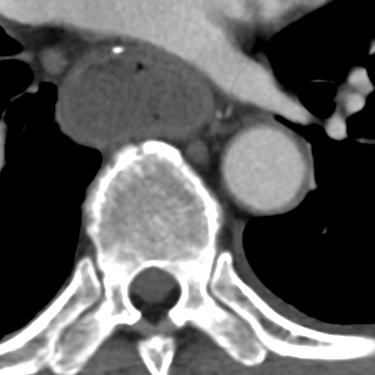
CT angiogram of the chest, axial slice.
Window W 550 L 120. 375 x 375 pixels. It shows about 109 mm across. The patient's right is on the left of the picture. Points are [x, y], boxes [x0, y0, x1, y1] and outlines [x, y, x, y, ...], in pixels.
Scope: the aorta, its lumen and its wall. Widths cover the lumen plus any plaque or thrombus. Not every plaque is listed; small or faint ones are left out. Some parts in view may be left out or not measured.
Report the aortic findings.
Descending thoracic aorta: [225, 128, 304, 210]
- finding: no aneurysm, dissection or stenosis
- size: about 24 mm across